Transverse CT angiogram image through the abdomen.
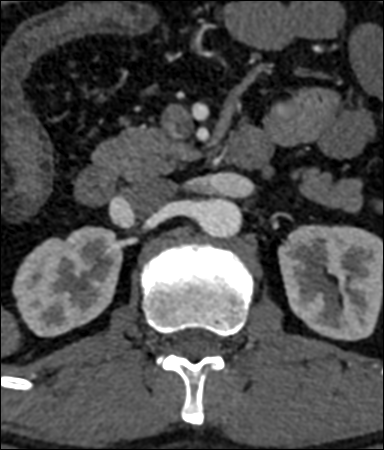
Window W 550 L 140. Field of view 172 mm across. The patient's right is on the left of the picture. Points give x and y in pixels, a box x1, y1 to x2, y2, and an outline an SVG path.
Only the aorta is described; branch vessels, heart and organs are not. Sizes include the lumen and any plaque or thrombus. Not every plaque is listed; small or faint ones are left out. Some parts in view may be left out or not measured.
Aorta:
Abdominal aorta x1=192 y1=201 x2=239 y2=236: not aneurysmal, dissected or narrowed, short axis about 16 mm (oblique cut).
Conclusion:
No aneurysm, dissection or stenosis here.